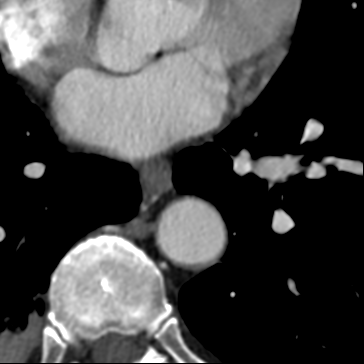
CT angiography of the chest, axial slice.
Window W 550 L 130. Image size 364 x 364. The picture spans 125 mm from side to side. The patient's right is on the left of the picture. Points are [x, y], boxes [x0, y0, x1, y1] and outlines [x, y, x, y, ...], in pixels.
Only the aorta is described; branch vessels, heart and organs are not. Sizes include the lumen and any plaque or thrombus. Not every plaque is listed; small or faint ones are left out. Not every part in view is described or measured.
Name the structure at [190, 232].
Patent lumen of the descending thoracic aorta.
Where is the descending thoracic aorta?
[158, 200, 224, 269].
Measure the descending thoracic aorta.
About 24 mm across.
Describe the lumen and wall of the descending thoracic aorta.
Patent lumen: about 230 HU.
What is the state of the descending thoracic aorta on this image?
Single lumen, without aneurysm or stenosis.